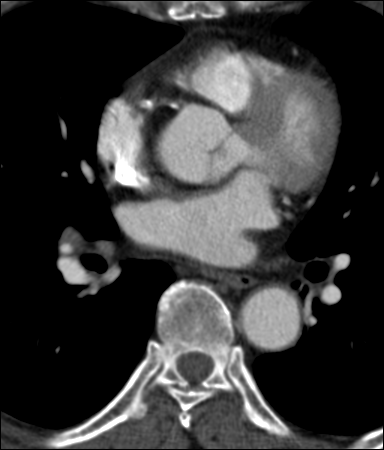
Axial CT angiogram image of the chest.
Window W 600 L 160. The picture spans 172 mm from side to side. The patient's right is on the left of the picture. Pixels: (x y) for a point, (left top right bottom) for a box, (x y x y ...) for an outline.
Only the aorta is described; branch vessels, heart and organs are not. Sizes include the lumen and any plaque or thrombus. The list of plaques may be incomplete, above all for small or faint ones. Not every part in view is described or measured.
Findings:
Descending thoracic aorta (239 288 299 348): single lumen, without aneurysm or stenosis, measuring 28 by 26 mm.
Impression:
No aneurysm, dissection or stenosis here.